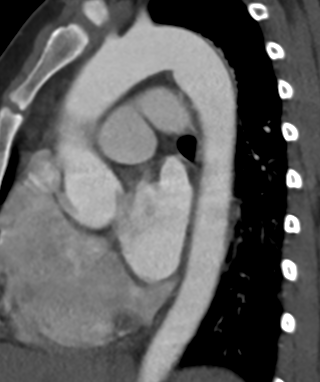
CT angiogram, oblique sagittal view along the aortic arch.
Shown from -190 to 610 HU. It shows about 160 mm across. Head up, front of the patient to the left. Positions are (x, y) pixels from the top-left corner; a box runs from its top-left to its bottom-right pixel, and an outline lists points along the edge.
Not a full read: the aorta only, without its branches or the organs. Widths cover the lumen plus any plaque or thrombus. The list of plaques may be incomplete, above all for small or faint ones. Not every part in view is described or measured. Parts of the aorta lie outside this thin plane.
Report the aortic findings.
Aorta from the ascending part to the diaphragm (50, 13)-(234, 381): not aneurysmal, dissected or narrowed, only partly in this plane.